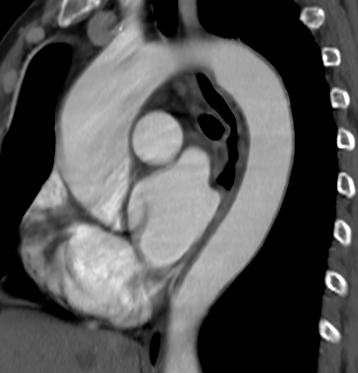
CT angiography, oblique sagittal view along the aortic arch.
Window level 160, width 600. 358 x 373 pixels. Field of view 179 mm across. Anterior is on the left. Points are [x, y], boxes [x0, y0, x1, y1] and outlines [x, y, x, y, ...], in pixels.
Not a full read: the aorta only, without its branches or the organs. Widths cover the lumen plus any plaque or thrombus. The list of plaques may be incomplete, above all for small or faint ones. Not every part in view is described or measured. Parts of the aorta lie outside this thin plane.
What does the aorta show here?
Aorta from the ascending part to the arch: outline [129, 38, 140, 38, 144, 45, 159, 45, 182, 55, 173, 72, 166, 74, 151, 90, 131, 118, 126, 134, 129, 172, 68, 172, 58, 167, 64, 155, 59, 150, 60, 138, 54, 135, 58, 134, 61, 125, 57, 121, 64, 110, 63, 105, 84, 73, 108, 46]
- finding: no aneurysm, dissection or stenosis
- size: up to about 34 mm wide on this picture
Aorta from the arch to the diaphragm: outline [217, 43, 248, 50, 281, 81, 294, 124, 290, 149, 295, 153, 294, 166, 259, 244, 189, 319, 186, 342, 196, 372, 168, 372, 174, 303, 192, 266, 235, 202, 251, 147, 251, 136, 246, 134, 242, 111, 232, 93, 203, 59, 184, 57, 185, 48]
- finding: single lumen, without aneurysm or stenosis
- size: greatest width here about 24 mm
- non-calcified wall material: [292, 161], near 60 HU